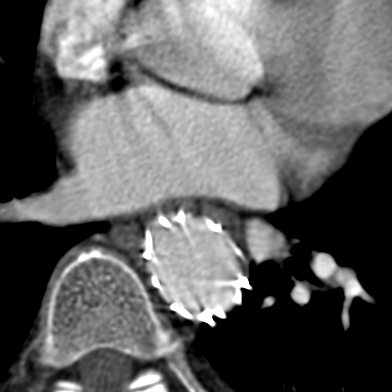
Axial CT angiogram image of the chest.
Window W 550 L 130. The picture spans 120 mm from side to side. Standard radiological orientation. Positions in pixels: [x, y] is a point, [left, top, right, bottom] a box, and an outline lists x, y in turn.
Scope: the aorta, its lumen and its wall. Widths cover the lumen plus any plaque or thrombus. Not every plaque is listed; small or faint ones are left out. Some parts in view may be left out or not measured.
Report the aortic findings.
Proximal ascending aorta: [187, 63]
- finding: no dissection or stenosis seen
Descending aorta: [152, 218, 237, 311]
- finding: single lumen, without aneurysm or stenosis
- size: short axis about 25 mm (oblique cut)
Bright stent struts ring the lumen.